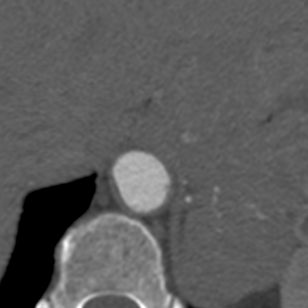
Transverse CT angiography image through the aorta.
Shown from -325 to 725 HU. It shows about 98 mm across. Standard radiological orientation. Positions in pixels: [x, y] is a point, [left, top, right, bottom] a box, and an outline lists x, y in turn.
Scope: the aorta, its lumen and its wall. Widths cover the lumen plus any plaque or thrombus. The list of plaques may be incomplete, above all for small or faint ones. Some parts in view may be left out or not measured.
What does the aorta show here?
Aorta [111, 152, 169, 212]: not aneurysmal, dissected or narrowed, diameter about 19 mm. Patent lumen: about 380 HU.